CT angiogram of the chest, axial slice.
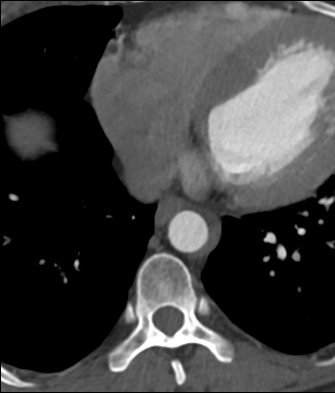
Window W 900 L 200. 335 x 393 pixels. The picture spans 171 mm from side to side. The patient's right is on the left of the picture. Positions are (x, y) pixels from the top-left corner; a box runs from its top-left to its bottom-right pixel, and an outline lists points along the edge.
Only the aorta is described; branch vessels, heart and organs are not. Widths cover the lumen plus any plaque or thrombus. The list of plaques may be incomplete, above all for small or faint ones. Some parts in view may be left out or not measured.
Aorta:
Descending thoracic aorta (169, 206)-(219, 254): non-enhancing wall thickening beside the lumen, about 26 mm across. Lumen: outline (182, 211) (192, 211) (198, 214) (206, 224) (207, 239) (195, 251) (181, 251) (170, 241) (170, 222) (178, 212), along the right wall, 65% of the cross-section, about 410 HU. Wall thickening: outline (194, 206) (205, 207) (211, 211) (219, 225) (218, 240) (211, 249) (200, 254) (195, 252) (207, 241) (208, 228) (202, 216) (191, 210), along the left wall, about 30 HU.
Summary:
Non-enhancing wall thickening of the descending thoracic aorta.